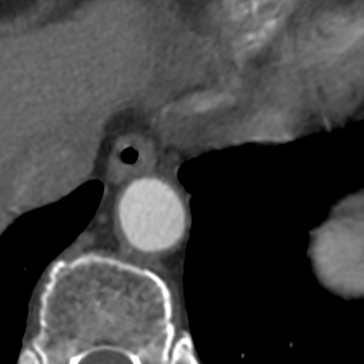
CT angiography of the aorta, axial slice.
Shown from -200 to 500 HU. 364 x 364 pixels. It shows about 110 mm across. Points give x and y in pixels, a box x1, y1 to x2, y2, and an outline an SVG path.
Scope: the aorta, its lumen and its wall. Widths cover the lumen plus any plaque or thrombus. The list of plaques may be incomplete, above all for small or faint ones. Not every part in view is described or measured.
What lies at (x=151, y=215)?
Lumen of the aorta.
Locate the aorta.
Outline M142 178H154L170 187L183 209L181 234L159 250L134 246L120 221L124 192L134 180Z.
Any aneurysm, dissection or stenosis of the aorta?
Not aneurysmal, dissected or narrowed.
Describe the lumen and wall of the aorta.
Lumen: about 310 HU.
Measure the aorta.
22 x 19 mm.